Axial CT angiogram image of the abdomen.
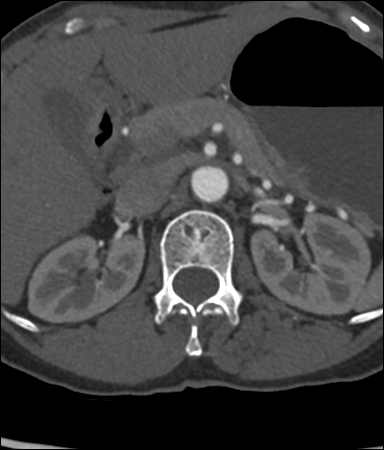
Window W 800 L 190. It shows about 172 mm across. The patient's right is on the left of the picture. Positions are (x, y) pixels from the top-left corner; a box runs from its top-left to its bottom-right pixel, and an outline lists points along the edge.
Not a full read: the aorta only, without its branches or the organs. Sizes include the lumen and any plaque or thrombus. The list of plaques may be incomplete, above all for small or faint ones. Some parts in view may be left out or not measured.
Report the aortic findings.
Abdominal aorta: (192, 167)-(228, 203)
- finding: no aneurysm, dissection or stenosis
- size: measuring 18 by 16 mm
- patent lumen: near 380 HU